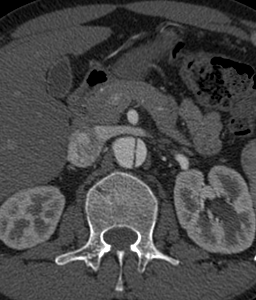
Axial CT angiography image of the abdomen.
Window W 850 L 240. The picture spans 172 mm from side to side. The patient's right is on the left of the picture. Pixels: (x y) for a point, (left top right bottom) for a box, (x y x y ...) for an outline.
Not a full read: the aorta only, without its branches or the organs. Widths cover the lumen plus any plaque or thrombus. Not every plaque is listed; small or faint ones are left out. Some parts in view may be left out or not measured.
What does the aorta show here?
Abdominal aorta: outline (127 137 141 140 145 147 145 157 143 161 136 166 123 166 115 156 114 143 120 138)
- finding: dissection, with two lumens
- size: about 22 mm across
- true lumen: (140 157), on the left side, about 340 HU
- false lumen: (125 156), on the right side, near 320 HU